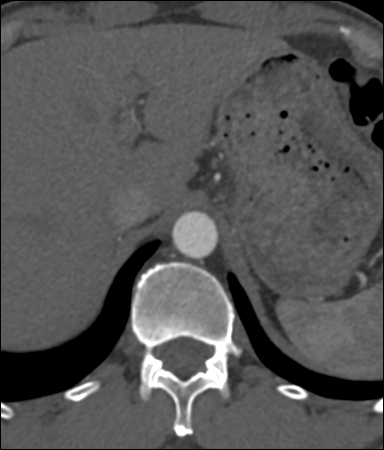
CT angiography of the aorta, axial slice.
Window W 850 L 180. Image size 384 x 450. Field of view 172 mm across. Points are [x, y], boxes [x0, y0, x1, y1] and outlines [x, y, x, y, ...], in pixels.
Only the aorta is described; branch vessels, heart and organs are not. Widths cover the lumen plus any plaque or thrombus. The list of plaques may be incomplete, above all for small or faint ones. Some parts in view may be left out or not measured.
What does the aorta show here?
Aorta [174, 213, 216, 257]: normal, 21 x 19 mm.